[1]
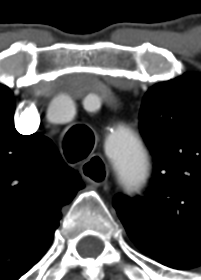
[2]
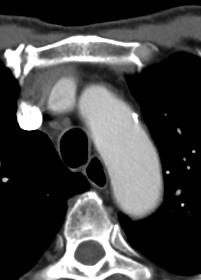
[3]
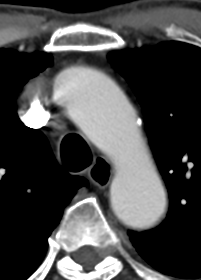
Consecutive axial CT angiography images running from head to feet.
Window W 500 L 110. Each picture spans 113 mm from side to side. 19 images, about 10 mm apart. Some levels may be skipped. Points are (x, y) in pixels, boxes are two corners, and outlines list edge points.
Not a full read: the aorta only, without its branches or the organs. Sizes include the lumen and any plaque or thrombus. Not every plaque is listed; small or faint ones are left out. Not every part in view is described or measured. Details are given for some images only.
Image 3. Aortic arch outline (72, 68) (85, 68) (104, 75) (118, 88) (132, 112) (140, 118) (136, 131) (163, 192) (163, 208) (153, 222) (132, 225) (117, 214) (112, 205) (111, 193) (117, 176) (113, 158) (71, 118) (67, 105) (54, 99) (57, 78): not aneurysmal, dissected or narrowed, cut lengthwise, about 30 mm wide. Wall calcification: (139, 121).
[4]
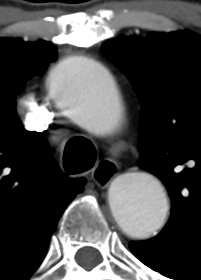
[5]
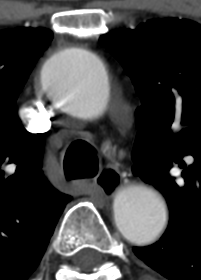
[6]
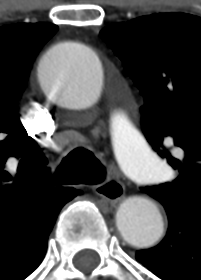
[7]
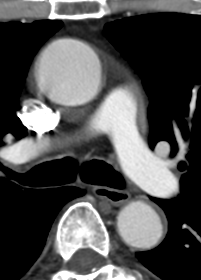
Image 4. Ascending aorta (50, 57)-(119, 132): single lumen, without aneurysm or stenosis, about 33 mm wide, cut at a slant. Descending aorta (110, 174)-(166, 236): mild dilatation, about 34 mm across.
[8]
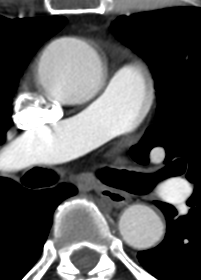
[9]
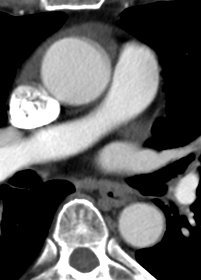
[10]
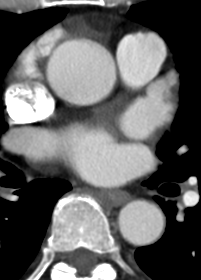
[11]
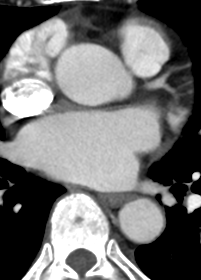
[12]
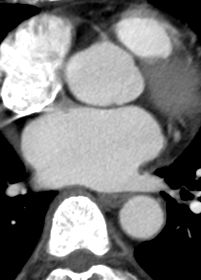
Image 8. Ascending aorta (39, 32)-(101, 100): slightly wide (borderline), with no dissection or stenosis, about 38 mm across. Descending aorta (120, 203)-(166, 247): single lumen, without aneurysm or stenosis, 26 x 25 mm. Non-calcified plaque or thrombus: (159, 214), along the left anterior wall.
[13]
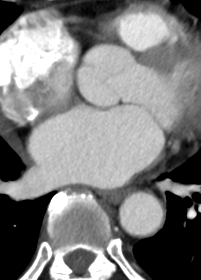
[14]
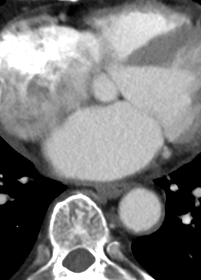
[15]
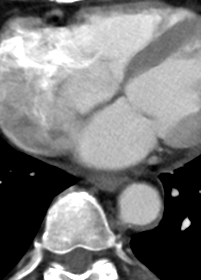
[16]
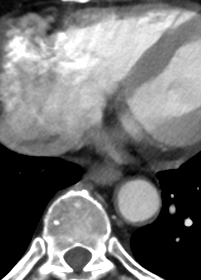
Image 13. Descending aorta (120, 192)-(165, 235): no aneurysm, dissection or stenosis, 25 x 24 mm.
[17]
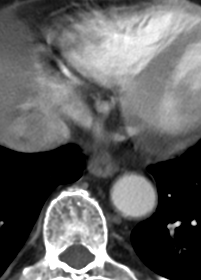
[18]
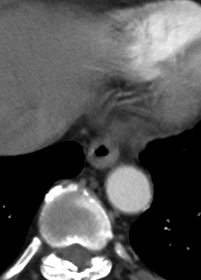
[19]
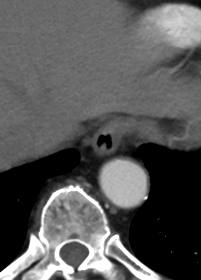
Image 19. Descending aorta (100, 157)-(148, 206): no aneurysm, dissection or stenosis, diameter about 28 mm. Wall calcification: (145, 197), on the left posterior side.
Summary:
Mild dilatation of the proximal ascending aorta and descending aorta, seen from images 4 to 10. No dissection or stenosis on these images. Atherosclerosis, with calcified plaque and non-calcified plaque or thrombus.